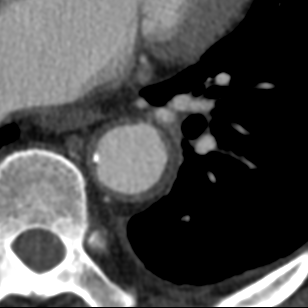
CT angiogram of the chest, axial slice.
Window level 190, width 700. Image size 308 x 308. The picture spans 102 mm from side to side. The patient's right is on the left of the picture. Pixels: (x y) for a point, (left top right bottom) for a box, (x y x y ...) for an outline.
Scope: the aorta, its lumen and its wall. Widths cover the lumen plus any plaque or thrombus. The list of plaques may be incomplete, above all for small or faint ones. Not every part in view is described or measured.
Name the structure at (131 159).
Contrast-filled lumen of the descending thoracic aorta.
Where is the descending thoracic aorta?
(88 117 178 202).
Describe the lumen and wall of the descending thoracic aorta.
Contrast-filled lumen: (131 159), taking 65% of the vessel's area, about 290 HU. Wall thickening: outline (124 117 135 117 139 123 115 127 99 141 94 140 106 124), on the right anterior side; outline (158 127 176 146 178 167 172 183 159 196 143 202 107 194 105 189 111 188 133 195 159 179 167 154), along the left posterior wall. Wall calcification: (96 158), along the right wall.
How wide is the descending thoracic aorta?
Measuring 30 by 28 mm.
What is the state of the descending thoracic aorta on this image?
Non-enhancing thickening of the wall.